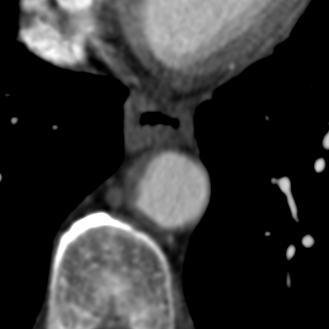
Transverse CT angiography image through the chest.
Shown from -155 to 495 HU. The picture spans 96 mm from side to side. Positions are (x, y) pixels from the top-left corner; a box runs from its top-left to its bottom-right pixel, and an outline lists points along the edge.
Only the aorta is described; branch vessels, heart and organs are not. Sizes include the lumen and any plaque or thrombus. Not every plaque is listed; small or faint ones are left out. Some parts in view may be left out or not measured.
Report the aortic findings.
Descending thoracic aorta: (128, 149)-(207, 229)
- finding: single lumen, without aneurysm or stenosis
- size: about 24 mm across
- patent lumen: outline (162, 154) (184, 156) (205, 177) (205, 200) (198, 214) (175, 226) (162, 226) (137, 205) (141, 182) (151, 163)
- non-calcified wall material: outline (156, 149) (162, 153) (147, 168) (138, 186) (136, 206) (132, 207) (128, 201) (130, 172), along the right anterior wall, about 50 HU